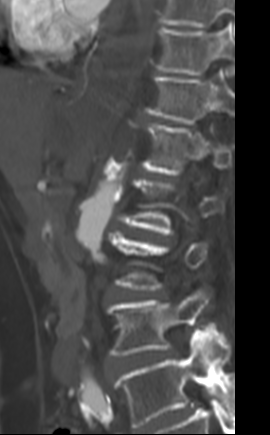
Sagittal CT angiogram reformat of the abdominal aorta.
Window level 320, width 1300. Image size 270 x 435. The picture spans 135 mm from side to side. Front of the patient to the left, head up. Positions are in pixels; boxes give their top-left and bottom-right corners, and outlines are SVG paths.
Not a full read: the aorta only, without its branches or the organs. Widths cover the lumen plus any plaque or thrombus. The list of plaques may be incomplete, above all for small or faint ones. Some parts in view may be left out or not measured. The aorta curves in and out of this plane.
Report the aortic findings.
Abdominal aorta: outline M113 148L134 150L129 153L132 159L116 160L130 163L127 179L121 183L122 197L113 205L115 214L109 215L98 242L83 244L72 226L80 222L86 200L94 196L87 188L96 187Z
- finding: not aneurysmal, dissected or narrowed
- size: only partly in this plane
- patent lumen: outline M114 181L117 188L114 193V204L102 228L100 238L93 244L81 242L77 232L86 200L97 193L101 183Z
- non-calcified plaque or thrombus: (x=75, y=226); outline M113 148H130L131 150L126 152L122 159H117L111 154Z
- wall calcification: (x=113, y=164); (x=117, y=195)